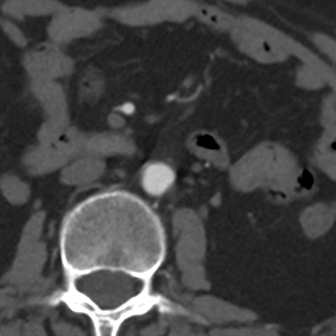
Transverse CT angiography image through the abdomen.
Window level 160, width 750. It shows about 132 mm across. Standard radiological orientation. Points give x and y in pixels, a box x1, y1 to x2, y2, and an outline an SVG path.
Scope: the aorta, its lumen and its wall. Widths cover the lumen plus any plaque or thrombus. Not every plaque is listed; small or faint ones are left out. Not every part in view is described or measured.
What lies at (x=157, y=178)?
Patent lumen of the abdominal aorta.
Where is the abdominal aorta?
x1=142 y1=162 x2=173 y2=194.
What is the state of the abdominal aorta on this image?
Not aneurysmal, dissected or narrowed.
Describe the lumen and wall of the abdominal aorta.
Patent lumen: near 350 HU.
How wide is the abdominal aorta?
Measuring 13 by 13 mm.